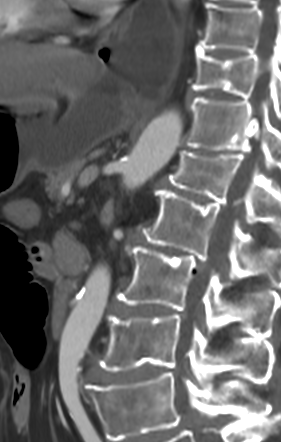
Sagittal CT angiography reformat of the abdominal aorta.
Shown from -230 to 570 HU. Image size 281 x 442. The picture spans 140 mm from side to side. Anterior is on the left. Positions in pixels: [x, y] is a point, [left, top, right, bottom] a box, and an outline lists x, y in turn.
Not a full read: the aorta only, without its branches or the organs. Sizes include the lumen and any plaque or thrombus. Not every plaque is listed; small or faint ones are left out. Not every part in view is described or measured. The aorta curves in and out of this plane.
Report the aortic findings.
Aorta from the diaphragm to the abdominal part outline [163, 115, 177, 115, 180, 123, 178, 145, 158, 170, 155, 170, 143, 182, 129, 186, 124, 181, 124, 174, 120, 171, 120, 159, 133, 151, 147, 126, 155, 118]: no aneurysm, dissection or stenosis, up to about 18 mm wide on this picture. Calcified plaque: [124, 159].
Abdominal aorta outline [99, 268, 105, 268, 107, 271, 106, 302, 77, 364, 79, 371, 76, 376, 77, 394, 82, 407, 68, 407, 60, 385, 60, 338, 63, 337, 64, 329, 77, 299, 86, 291, 86, 283, 94, 271]: not aneurysmal, dissected or narrowed, up to about 14 mm wide on this picture. Calcified plaque: [80, 296].